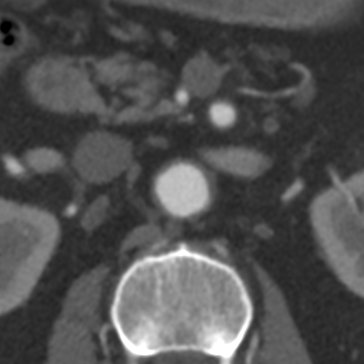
Axial CT angiogram image of the abdomen.
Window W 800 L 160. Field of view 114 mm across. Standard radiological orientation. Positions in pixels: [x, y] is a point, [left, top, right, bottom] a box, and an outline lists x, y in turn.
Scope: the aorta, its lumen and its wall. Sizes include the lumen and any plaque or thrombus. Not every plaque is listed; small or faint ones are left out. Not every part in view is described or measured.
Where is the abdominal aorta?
[159, 166, 205, 214].
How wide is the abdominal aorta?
16 x 15 mm.
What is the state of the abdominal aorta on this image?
Single lumen, without aneurysm or stenosis.
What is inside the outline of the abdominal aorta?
Contrast-filled lumen: near 360 HU.